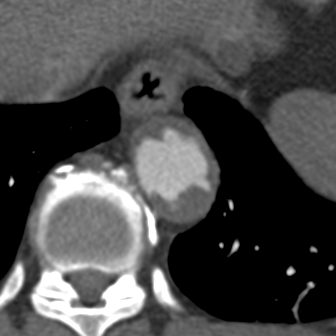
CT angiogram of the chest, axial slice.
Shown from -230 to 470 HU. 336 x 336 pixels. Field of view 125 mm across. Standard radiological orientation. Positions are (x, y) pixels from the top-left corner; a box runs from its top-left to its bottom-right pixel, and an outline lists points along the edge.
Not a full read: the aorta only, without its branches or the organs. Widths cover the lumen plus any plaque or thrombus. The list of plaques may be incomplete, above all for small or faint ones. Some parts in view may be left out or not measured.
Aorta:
Descending thoracic aorta (132, 116)-(214, 222): not aneurysmal, dissected or narrowed, short axis about 28 mm (oblique cut). Contrast-filled lumen: outline (165, 129) (171, 129) (181, 140) (194, 143) (205, 160) (203, 176) (206, 185) (190, 182) (171, 200) (156, 191) (148, 192) (141, 185) (136, 169) (136, 149) (143, 140) (161, 142), about 250 HU. Non-calcified plaque or thrombus: (191, 204).
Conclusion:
No aneurysm, dissection or stenosis here. Non-calcified plaque or thrombus.